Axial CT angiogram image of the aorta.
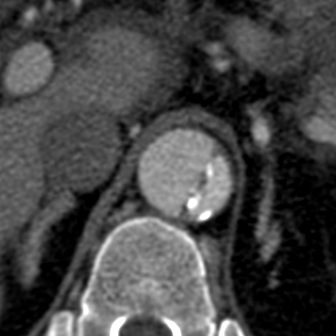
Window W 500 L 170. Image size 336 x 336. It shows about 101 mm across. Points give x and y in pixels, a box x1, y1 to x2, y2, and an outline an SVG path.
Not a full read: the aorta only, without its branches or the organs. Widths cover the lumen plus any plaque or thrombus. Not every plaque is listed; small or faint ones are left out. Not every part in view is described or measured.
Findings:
Aorta x1=139 y1=130 x2=232 y2=220: dissection, with two lumens, diameter about 27 mm. True lumen: outline M218 157L227 164L232 184L223 204L207 209L198 203L199 191L206 178L213 175Z, on the left side, about 250 HU. False lumen: outline M176 130L200 132L214 146L194 168L198 173L197 185L185 186L180 211L173 216L153 205L144 193L139 182V162L151 143Z, on the right anterior side, about 210 HU. Calcified plaque: (x=192, y=202), on the posterior side; (x=204, y=216), along the left posterior wall.
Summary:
Dissection of the aorta. Calcified plaque.